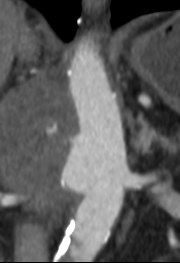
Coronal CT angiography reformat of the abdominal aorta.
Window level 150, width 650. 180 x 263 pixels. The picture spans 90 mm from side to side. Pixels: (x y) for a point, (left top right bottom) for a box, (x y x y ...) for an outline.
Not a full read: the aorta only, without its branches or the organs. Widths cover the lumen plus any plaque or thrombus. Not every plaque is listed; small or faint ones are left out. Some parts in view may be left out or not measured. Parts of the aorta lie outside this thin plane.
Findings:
Aorta from the diaphragm to the abdominal part (0 51 130 261): aneurysmal, greatest width here about 60 mm. Lumen: (97 163), near 290 HU. Non-calcified plaque or thrombus: outline (16 81 69 82 80 132 72 138 67 161 56 179 59 188 68 186 84 193 76 210 72 205 64 205 63 210 30 205 30 198 14 195 11 183 1 175 6 171 0 169 0 100 5 91 18 87); (65 71); (70 258). Calcified plaque: (69 230).
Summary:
Aneurysm of the aorta. Calcified plaque and non-calcified plaque or thrombus.